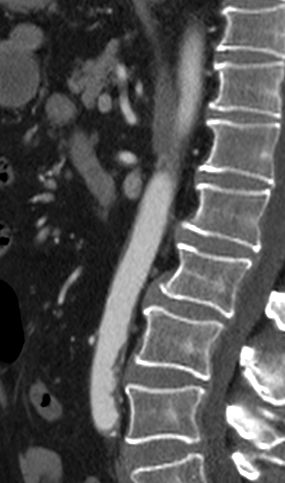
CT angiogram of the abdomen, sagittal view.
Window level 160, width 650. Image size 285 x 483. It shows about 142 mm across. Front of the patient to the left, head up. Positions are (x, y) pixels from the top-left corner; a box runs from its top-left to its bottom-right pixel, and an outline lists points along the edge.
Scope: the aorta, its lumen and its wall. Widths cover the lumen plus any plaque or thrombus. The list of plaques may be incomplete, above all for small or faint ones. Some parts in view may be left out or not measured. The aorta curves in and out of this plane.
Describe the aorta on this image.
Aorta outline (189, 49) (197, 49) (198, 87) (190, 114) (193, 117) (186, 125) (181, 125) (171, 122) (179, 120) (171, 117) (181, 112) (181, 109) (177, 107) (177, 101) (183, 100) (185, 84) (183, 72) (187, 68) (183, 59): single lumen, without aneurysm or stenosis, cut off-center by this plane.
Abdominal aorta outline (158, 174) (169, 179) (170, 197) (159, 243) (130, 309) (133, 319) (119, 366) (121, 414) (111, 428) (99, 428) (90, 410) (89, 384) (97, 334) (107, 312) (116, 266): single lumen, without aneurysm or stenosis, up to about 16 mm wide on this picture. Non-calcified wall material: (116, 372), about 80 HU.